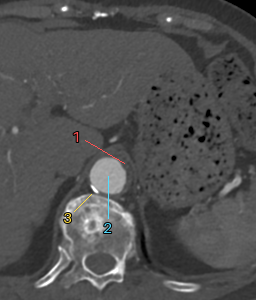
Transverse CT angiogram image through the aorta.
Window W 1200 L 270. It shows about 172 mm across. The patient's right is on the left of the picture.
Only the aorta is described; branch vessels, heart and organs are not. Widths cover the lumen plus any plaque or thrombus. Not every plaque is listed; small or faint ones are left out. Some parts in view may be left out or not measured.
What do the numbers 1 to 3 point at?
1. Non-calcified plaque or thrombus in the aorta.
2. Patent lumen of the aorta.
3. Wall calcification in the aorta.
Mild dilatation of the aorta. Atherosclerosis, with calcified and non-calcified wall material.